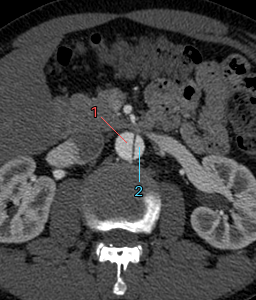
Transverse CT angiography image through the abdomen.
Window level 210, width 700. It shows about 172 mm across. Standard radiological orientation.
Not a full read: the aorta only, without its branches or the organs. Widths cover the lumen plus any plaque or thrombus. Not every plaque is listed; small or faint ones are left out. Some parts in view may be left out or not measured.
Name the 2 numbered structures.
1. False lumen of the abdominal aorta.
2. True lumen of the abdominal aorta.
Dissection of the abdominal aorta.